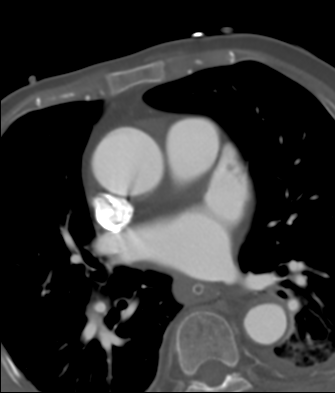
Axial CT angiography image of the chest.
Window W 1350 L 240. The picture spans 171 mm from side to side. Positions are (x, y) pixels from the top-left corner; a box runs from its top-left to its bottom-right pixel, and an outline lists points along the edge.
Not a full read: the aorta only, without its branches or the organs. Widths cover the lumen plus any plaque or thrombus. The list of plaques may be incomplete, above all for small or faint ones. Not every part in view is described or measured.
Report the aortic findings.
Descending thoracic aorta: outline (263, 296) (274, 297) (282, 304) (286, 313) (286, 325) (283, 333) (268, 344) (256, 341) (242, 325) (241, 320) (245, 305) (249, 301)
- finding: no aneurysm, dissection or stenosis
- size: diameter about 24 mm
- contrast-filled lumen: (266, 323), near 510 HU
- non-calcified plaque or thrombus: outline (263, 296) (274, 297) (282, 305) (258, 304) (250, 308) (242, 318) (242, 310) (245, 305) (249, 301), along the anterior wall